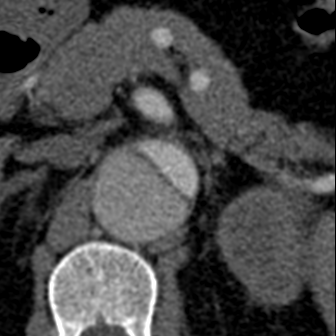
Transverse CT angiography image through the abdomen.
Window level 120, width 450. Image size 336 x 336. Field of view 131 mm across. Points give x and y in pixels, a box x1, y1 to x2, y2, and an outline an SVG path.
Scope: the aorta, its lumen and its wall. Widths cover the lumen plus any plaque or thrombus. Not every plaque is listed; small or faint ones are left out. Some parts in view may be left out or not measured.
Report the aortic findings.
[{"segment": "abdominal aorta", "location": "x1=94 y1=139 x2=196 y2=243", "finding": "dissection, with two lumens", "size": "diameter about 40 mm", "true lumen": "outline M146 139L177 143L189 156V167L196 172V191L191 198L181 194L164 173L143 152L137 150L135 144Z, on the left anterior side", "false lumen": "outline M123 149L127 154L131 153L146 161L157 172L162 183L170 185L186 203L188 212L184 219L163 236L160 234L155 239L136 243L125 241L117 238L94 212V184L99 179V170L110 154Z, along the right posterior wall, near 120 HU"}]